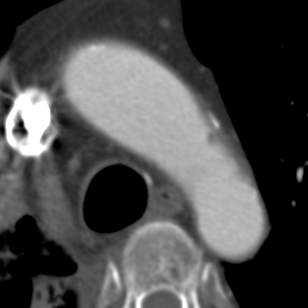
CT angiography of the upper chest, axial slice.
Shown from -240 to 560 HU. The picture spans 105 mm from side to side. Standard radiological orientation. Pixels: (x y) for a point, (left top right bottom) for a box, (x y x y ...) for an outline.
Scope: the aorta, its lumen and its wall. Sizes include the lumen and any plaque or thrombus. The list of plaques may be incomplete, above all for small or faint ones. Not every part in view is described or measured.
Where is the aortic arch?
Outline (99 42 119 44 152 58 188 90 208 126 208 140 225 151 235 162 237 173 259 194 263 229 259 239 246 252 238 256 217 252 199 230 199 218 187 190 154 159 109 136 71 104 65 88 65 68 75 52).
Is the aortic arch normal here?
Single lumen, without aneurysm or stenosis.
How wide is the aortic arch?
Cut lengthwise, about 30 mm wide.
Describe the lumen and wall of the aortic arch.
Patent lumen: near 320 HU.